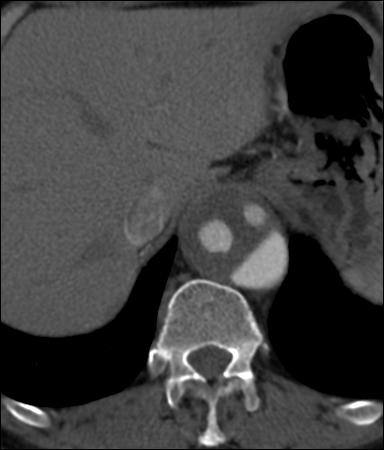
Transverse CT angiogram image through the aorta.
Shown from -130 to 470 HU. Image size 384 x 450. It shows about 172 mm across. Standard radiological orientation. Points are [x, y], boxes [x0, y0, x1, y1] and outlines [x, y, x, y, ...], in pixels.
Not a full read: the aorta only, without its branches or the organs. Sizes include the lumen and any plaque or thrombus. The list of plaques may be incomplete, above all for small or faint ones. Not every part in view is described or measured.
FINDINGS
Aorta [183, 189, 285, 285]: dissected, with a true and a false lumen, measuring 50 by 40 mm. True lumen: [265, 265], along the left posterior wall. False lumen: outline [214, 221, 224, 224, 230, 233, 230, 245, 226, 250, 212, 251, 201, 239, 203, 228], on the right side, about 210 HU. Non-calcified plaque or thrombus: [230, 209], on the right anterior side, near 30 HU.
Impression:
Dissection of the aorta.